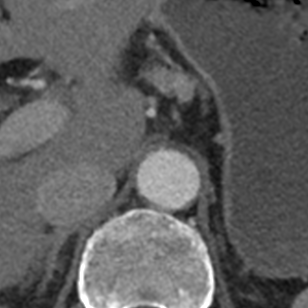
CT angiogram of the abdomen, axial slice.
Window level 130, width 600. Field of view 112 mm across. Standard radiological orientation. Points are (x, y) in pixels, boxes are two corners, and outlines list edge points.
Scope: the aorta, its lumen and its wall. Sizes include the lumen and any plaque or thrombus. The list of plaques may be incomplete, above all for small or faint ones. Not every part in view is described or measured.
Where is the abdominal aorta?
(136, 149)-(199, 209).
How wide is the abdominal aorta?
About 22 mm across.
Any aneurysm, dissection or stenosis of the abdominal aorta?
Not aneurysmal, dissected or narrowed.
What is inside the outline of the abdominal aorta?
Lumen: near 230 HU.